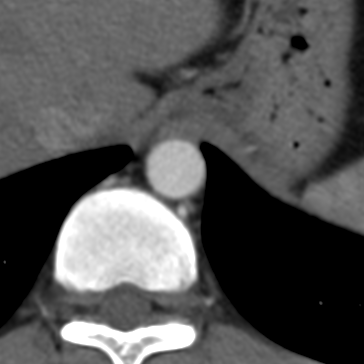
Axial CT angiography image of the aorta.
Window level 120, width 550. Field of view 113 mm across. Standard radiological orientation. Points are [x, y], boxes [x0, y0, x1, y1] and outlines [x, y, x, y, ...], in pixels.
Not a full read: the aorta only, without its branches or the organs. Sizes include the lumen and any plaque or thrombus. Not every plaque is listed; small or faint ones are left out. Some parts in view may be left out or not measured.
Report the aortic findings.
[{"segment": "aorta", "location": "[149, 142, 202, 195]", "finding": "unremarkable", "size": "measuring 17 by 17 mm"}]